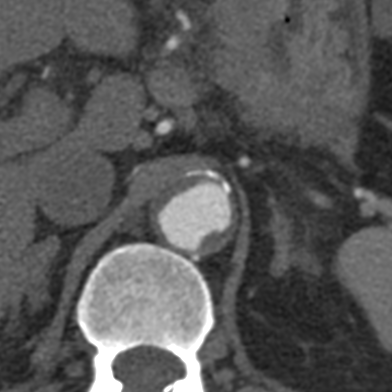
Transverse CT angiogram image through the aorta.
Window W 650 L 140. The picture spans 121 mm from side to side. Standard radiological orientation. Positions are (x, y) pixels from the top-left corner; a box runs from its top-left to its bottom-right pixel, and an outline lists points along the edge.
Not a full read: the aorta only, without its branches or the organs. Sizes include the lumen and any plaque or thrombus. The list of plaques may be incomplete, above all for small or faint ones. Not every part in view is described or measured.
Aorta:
Aorta (156, 168)-(235, 250): non-enhancing wall thickening beside the lumen, 26 x 24 mm. Lumen: (194, 214), 60% of the cross-section. Wall thickening: outline (179, 174) (184, 179) (206, 175) (213, 180) (173, 196) (157, 211) (160, 190), on the right anterior side; outline (227, 225) (230, 230) (215, 245) (198, 249) (204, 235) (214, 229) (221, 231), on the left posterior side. Wall calcification: (226, 187), on the left anterior side.
Conclusion:
Non-enhancing wall thickening of the aorta. Calcified plaque.